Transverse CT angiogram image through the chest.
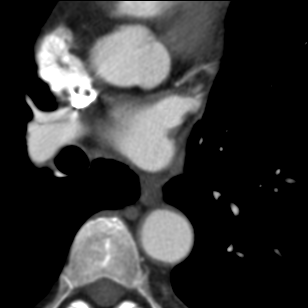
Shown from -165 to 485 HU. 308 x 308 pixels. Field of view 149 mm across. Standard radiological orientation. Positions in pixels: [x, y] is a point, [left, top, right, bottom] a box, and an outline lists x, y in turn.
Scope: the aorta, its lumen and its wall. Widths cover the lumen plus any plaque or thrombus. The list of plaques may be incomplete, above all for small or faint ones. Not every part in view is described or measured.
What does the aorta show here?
Proximal ascending aorta [93, 25, 168, 85]: no aneurysm, dissection or stenosis, about 29 mm wide, cut at a slant. Contrast-filled lumen: about 320 HU.
Descending aorta [137, 206, 190, 266]: not aneurysmal, dissected or narrowed, about 28 mm across.